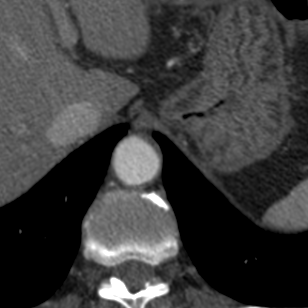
Axial CT angiogram image of the aorta.
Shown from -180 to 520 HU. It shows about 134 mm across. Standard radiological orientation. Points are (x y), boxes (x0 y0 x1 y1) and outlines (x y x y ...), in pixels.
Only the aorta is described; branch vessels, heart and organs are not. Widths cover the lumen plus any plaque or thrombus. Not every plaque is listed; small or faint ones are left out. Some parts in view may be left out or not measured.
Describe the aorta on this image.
Aorta (114 131 161 184): single lumen, without aneurysm or stenosis, measuring 24 by 21 mm. Contrast-filled lumen: near 290 HU. Non-calcified wall material: (149 139), on the left anterior side.